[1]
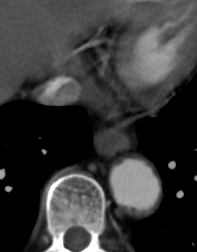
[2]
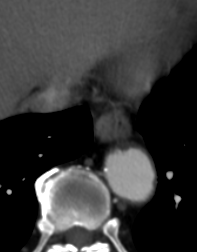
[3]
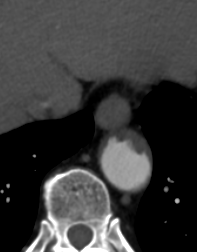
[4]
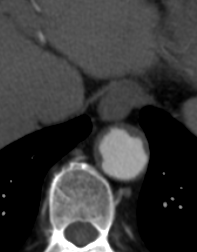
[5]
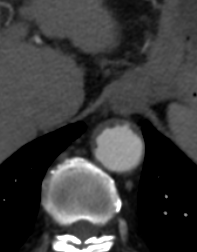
Axial CT angiogram series of the aorta from top to bottom.
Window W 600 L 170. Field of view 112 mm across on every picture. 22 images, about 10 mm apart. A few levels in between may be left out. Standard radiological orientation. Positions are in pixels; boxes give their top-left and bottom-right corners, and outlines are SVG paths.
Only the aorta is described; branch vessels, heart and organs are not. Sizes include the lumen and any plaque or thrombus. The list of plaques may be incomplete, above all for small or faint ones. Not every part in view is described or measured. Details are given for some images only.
Image 5. Descending aorta x1=91 y1=120 x2=142 y2=170: not aneurysmal, dissected or narrowed, about 29 mm across. Non-calcified wall material: (x=105, y=125), on the right anterior side.
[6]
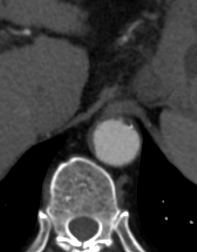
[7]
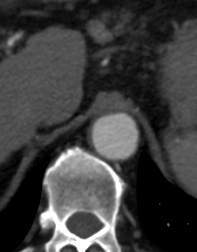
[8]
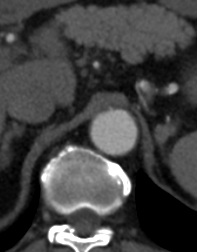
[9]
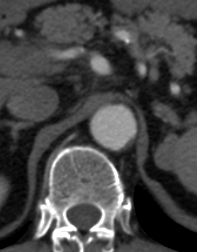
Image 7. Aorta x1=93 y1=114 x2=137 y2=158: not aneurysmal, dissected or narrowed, diameter about 26 mm.
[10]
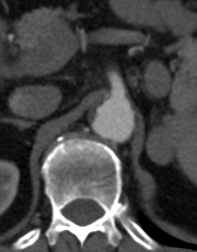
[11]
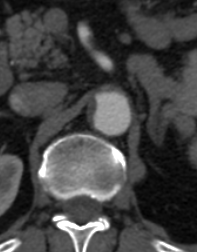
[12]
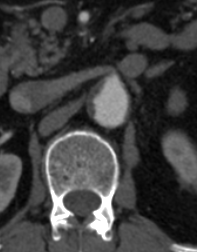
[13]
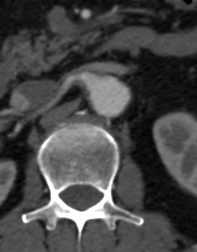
Image 11. Aorta x1=87 y1=87 x2=130 y2=134: wider than usual, diameter about 26 mm. Non-calcified wall material: (x=91, y=109), on the right anterior side.
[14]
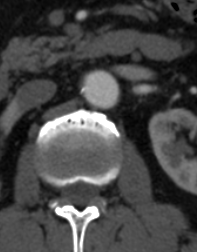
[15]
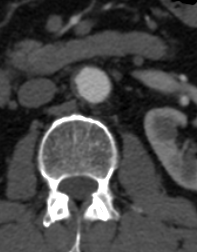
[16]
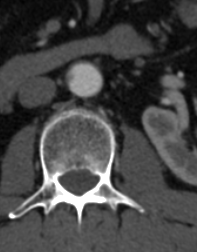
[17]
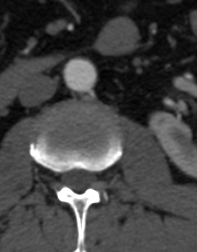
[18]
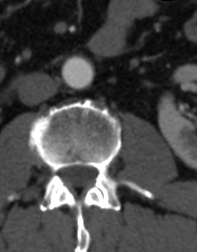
Image 16. Abdominal aorta x1=70 y1=63 x2=101 y2=95: single lumen, without aneurysm or stenosis, measuring 20 by 18 mm.
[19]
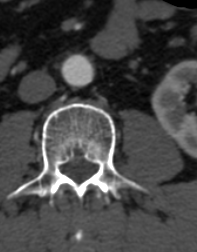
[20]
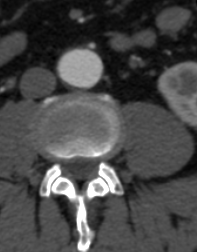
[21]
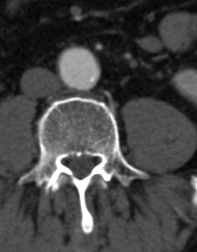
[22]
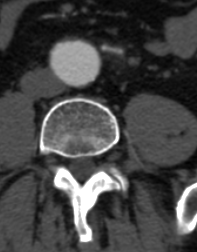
Image 20. Abdominal aorta x1=58 y1=49 x2=101 y2=87: no aneurysm, dissection or stenosis, about 24 mm across.
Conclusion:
Mild dilatation of the descending aorta and abdominal aorta, seen from images 4 to 22. No dissection or stenosis on these images. Atherosclerosis, with non-calcified plaque or thrombus.